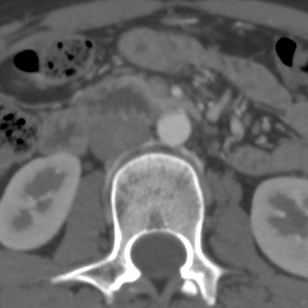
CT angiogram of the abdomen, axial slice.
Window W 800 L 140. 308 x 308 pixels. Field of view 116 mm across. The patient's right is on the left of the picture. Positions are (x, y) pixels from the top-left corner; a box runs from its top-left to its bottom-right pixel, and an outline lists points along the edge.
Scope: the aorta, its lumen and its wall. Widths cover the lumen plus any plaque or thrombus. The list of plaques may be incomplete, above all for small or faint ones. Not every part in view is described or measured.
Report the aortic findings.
Abdominal aorta (158, 114)-(189, 145): single lumen, without aneurysm or stenosis, 12 x 12 mm. Lumen: near 270 HU.